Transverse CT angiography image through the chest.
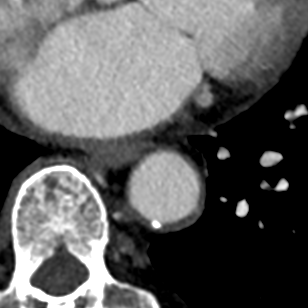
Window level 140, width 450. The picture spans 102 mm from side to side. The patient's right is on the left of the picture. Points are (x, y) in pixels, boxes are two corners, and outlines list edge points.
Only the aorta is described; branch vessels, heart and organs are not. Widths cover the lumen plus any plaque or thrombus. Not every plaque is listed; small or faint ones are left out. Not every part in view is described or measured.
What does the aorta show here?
Descending thoracic aorta (131, 150)-(207, 228): no aneurysm, dissection or stenosis, diameter about 26 mm. Contrast-filled lumen: outline (162, 154) (171, 154) (182, 166) (186, 164) (191, 169) (197, 193) (193, 196) (193, 207) (181, 217) (162, 221) (153, 217) (145, 219) (133, 203) (133, 178) (145, 167) (148, 158), near 230 HU. Non-calcified wall material: outline (180, 154) (188, 156) (199, 167) (207, 195) (201, 211) (190, 222) (166, 228) (164, 221) (181, 218) (196, 205) (198, 183) (192, 169) (179, 158), along the left wall. Wall calcification: (156, 224), along the right posterior wall.